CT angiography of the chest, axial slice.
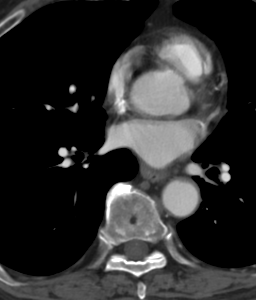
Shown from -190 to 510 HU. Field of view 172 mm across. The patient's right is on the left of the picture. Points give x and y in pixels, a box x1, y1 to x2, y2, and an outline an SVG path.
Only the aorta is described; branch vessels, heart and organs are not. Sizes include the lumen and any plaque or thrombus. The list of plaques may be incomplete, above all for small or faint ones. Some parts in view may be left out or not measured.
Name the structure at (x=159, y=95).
Contrast-filled lumen of the proximal ascending aorta.
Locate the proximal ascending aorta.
x1=131 y1=69 x2=188 y2=114.
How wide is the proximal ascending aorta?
About 30 mm wide, cut at a slant.
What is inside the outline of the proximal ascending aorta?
Contrast-filled lumen: near 270 HU.
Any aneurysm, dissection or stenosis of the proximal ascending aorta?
Not aneurysmal, dissected or narrowed.
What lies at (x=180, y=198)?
Contrast-filled lumen of the descending aorta.
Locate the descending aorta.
x1=163 y1=181 x2=197 y2=215.
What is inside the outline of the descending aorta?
Contrast-filled lumen: about 300 HU.
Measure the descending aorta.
Diameter about 23 mm.
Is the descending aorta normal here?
Single lumen, without aneurysm or stenosis.